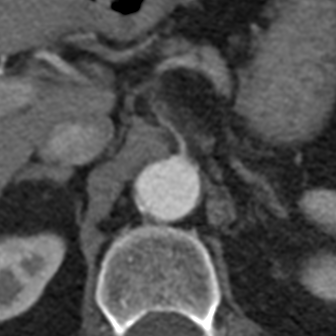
Transverse CT angiogram image through the aorta.
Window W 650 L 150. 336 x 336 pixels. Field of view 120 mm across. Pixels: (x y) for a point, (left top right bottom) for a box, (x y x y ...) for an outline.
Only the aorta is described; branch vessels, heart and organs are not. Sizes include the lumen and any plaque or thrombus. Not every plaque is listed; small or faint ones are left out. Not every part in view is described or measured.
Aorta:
Aorta outline (171 156 181 156 196 171 198 194 185 213 173 219 162 219 137 205 137 181 147 167 162 164): no aneurysm, dissection or stenosis, measuring 24 by 21 mm. Lumen: near 290 HU.
Impression:
No aneurysm, dissection or stenosis here.